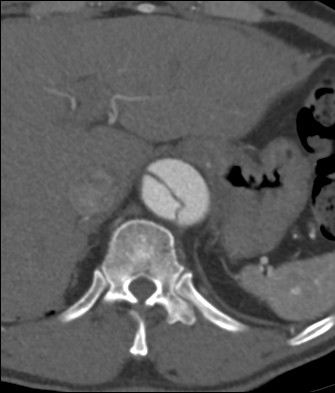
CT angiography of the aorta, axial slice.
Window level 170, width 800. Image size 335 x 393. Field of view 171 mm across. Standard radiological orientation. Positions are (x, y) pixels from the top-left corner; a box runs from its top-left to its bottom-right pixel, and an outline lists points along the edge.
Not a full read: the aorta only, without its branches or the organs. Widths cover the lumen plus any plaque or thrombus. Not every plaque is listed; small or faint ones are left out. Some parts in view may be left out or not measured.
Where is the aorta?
Outline (161, 160) (177, 160) (188, 164) (202, 178) (207, 191) (207, 206) (206, 211) (194, 222) (180, 223) (155, 213) (145, 203) (143, 198) (144, 177) (148, 168) (154, 162).
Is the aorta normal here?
Dissection.
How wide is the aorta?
Short axis about 30 mm (oblique cut).
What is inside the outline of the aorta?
True lumen: outline (145, 176) (151, 177) (167, 190) (175, 208) (173, 219) (155, 213) (145, 203) (143, 198), along the right wall. False lumen: outline (161, 160) (177, 160) (188, 164) (202, 178) (207, 191) (207, 206) (206, 211) (194, 222) (180, 223) (178, 221) (178, 211) (185, 206) (185, 202) (155, 172) (148, 169) (154, 162), on the left side, about 320 HU.